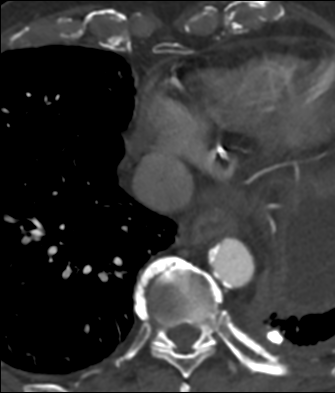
Axial CT angiography image of the chest.
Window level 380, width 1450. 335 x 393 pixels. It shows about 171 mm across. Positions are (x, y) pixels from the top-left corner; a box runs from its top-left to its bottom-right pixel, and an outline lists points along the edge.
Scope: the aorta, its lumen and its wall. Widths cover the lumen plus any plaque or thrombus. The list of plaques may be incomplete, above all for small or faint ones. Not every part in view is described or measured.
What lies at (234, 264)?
Patent lumen of the descending aorta.
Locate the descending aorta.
(207, 238)-(253, 287).
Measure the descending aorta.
26 x 22 mm.
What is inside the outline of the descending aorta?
Patent lumen: about 630 HU. Calcified plaque: (215, 251), on the right anterior side; (216, 274), on the right posterior side; (226, 284), along the posterior wall.
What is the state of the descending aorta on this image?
Not aneurysmal, dissected or narrowed.